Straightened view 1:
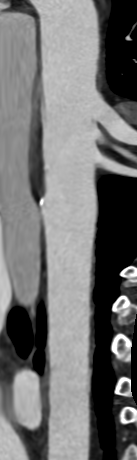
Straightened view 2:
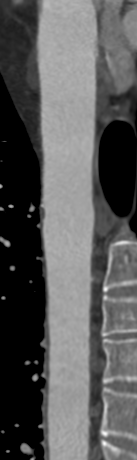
CT angiogram: the aorta straightened along its center line, two perpendicular views.
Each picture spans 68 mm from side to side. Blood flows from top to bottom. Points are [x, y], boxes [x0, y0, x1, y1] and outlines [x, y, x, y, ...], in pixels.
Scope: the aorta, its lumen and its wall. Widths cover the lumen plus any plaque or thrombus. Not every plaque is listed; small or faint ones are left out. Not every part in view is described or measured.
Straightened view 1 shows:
Aorta from the ascending part to the descending thoracic part: outline [30, 0, 92, 1, 98, 29, 95, 88, 113, 110, 105, 124, 100, 122, 97, 125, 101, 136, 95, 142, 103, 166, 95, 166, 93, 174, 96, 214, 88, 293, 87, 459, 48, 459, 51, 408, 48, 261, 40, 206, 46, 192, 41, 111, 42, 41, 40, 16]
- finding: not aneurysmal, dissected or narrowed
- size: greatest width here about 30 mm
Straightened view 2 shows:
Aorta from the ascending part to the descending thoracic part: [38, 0, 97, 459]
- finding: single lumen, without aneurysm or stenosis
- size: up to about 30 mm wide on this picture
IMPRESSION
No aneurysm, dissection or stenosis here.